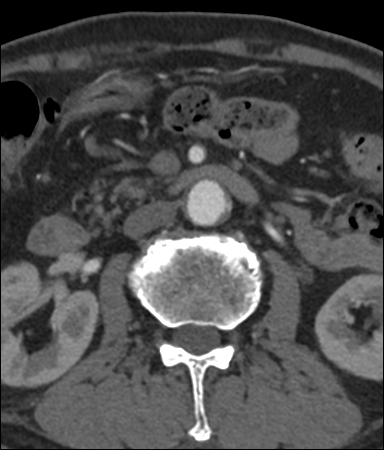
Axial CT angiogram image of the abdomen.
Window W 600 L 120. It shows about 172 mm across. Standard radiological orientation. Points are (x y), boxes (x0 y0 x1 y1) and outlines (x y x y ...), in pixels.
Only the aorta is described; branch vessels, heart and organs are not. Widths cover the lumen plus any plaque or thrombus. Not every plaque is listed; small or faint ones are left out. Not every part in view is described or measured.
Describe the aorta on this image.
Abdominal aorta: outline (199 182 215 183 221 189 224 200 224 209 209 224 201 224 189 215 189 195)
- finding: single lumen, without aneurysm or stenosis
- size: 20 x 16 mm
- patent lumen: about 260 HU